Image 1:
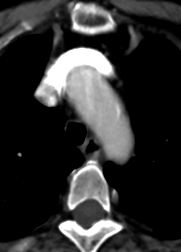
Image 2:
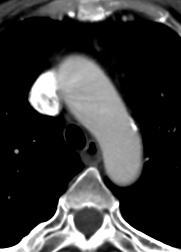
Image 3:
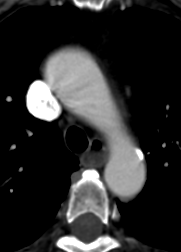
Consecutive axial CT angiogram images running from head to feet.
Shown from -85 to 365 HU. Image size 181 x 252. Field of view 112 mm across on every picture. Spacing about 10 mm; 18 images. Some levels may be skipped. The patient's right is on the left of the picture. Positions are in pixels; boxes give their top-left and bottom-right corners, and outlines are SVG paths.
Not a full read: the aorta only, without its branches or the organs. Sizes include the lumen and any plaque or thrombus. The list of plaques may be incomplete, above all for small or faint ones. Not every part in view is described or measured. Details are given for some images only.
Image 3. Aortic arch outline M63 49L84 51L94 60L107 84L111 99L118 112L126 135L143 156L145 179L140 189L131 196L122 197L117 195L106 185L104 170L109 160L110 149L105 133L67 108L45 81V70L50 63V58Z: single lumen, without aneurysm or stenosis, cut lengthwise, about 31 mm wide. Wall calcification: (x=140, y=154).
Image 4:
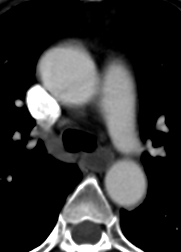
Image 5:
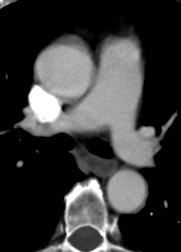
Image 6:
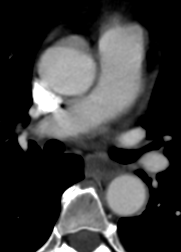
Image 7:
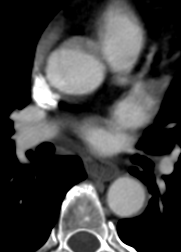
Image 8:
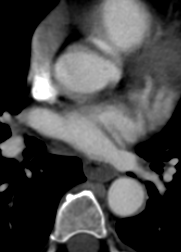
Image 5. Ascending aorta x1=35 y1=36 x2=96 y2=99: borderline calibre; not dissected or narrowed, diameter about 37 mm. Non-calcified wall material: (x=79, y=42), on the anterior side. Descending aorta x1=108 y1=169 x2=145 y2=212: no aneurysm, dissection or stenosis, measuring 27 by 23 mm.
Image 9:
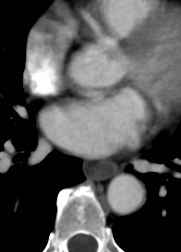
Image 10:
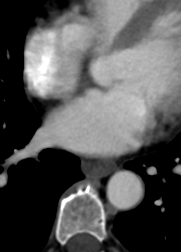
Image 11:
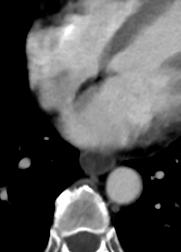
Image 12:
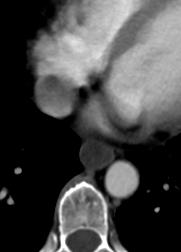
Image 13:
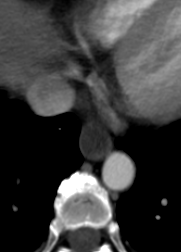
Image 12. Descending aorta x1=105 y1=162 x2=137 y2=197: no aneurysm, dissection or stenosis, diameter about 21 mm.
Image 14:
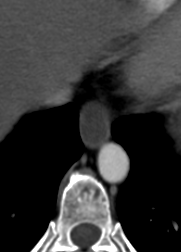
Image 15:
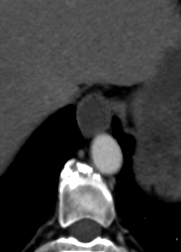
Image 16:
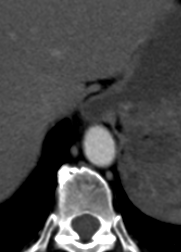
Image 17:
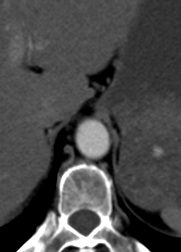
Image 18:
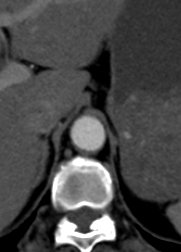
Image 14. Descending aorta x1=98 y1=143 x2=128 y2=181: no aneurysm, dissection or stenosis, short axis about 19 mm (oblique cut).
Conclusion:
Borderline calibre of the ascending aorta, seen from images 4 to 7. No dissection or stenosis on these images. Atherosclerosis, with calcified plaque and non-calcified plaque or thrombus.